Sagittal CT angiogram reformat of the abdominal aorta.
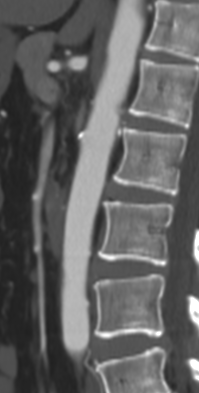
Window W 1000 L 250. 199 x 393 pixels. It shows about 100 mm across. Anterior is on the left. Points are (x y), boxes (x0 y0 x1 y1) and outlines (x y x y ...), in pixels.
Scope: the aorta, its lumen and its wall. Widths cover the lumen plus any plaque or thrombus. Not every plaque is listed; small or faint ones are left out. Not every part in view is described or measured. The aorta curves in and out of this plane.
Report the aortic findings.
Aorta from the descending thoracic part to the abdominal part outline (121 0 147 0 144 7 149 16 142 20 127 85 130 89 92 223 84 282 88 341 82 351 74 351 63 340 59 280 64 270 66 212 82 145 77 137 89 122 106 70): not aneurysmal, dissected or narrowed, cut off-center by this plane. Non-calcified plaque or thrombus: (61 278). Calcified plaque: (81 135).